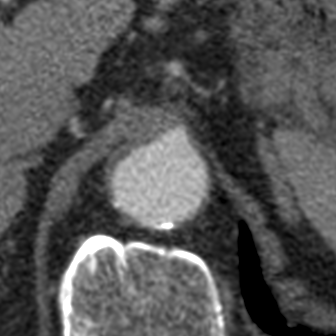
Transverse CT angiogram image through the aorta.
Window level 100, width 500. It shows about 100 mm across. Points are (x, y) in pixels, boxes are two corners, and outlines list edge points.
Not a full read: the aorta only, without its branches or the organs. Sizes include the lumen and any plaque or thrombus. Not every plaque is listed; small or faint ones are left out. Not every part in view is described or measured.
FINDINGS
Aorta (112, 136)-(205, 228): no aneurysm, dissection or stenosis, about 27 mm across. Calcified plaque: (168, 225), on the posterior side.
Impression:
No aneurysm, dissection or stenosis here. Aortic wall calcification.